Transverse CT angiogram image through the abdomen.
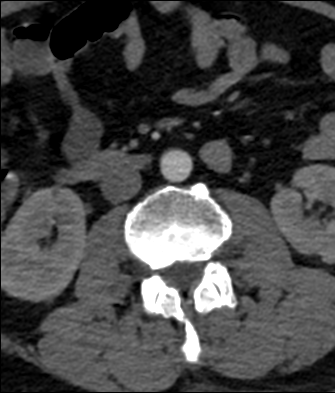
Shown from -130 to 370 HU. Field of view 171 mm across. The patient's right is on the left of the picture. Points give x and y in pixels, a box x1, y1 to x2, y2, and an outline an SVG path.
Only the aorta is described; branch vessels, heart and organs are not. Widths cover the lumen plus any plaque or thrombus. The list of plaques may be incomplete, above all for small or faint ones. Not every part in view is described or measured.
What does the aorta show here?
Abdominal aorta x1=161 y1=151 x2=190 y2=181: single lumen, without aneurysm or stenosis, 16 x 15 mm. Contrast-filled lumen: near 180 HU.